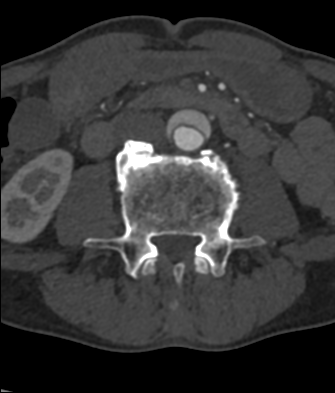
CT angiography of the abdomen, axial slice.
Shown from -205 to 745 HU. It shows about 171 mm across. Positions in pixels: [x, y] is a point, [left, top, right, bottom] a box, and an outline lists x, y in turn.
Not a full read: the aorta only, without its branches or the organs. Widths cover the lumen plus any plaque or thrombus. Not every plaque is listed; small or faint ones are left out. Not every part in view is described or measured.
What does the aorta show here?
Abdominal aorta: [168, 110, 209, 150]
- finding: dissection, with two lumens
- size: measuring 21 by 21 mm
- true lumen: outline [181, 126, 197, 130, 202, 135, 202, 143, 194, 150, 184, 150, 174, 142, 174, 130], on the posterior side
- false lumen: outline [184, 110, 195, 111, 205, 117, 209, 124, 208, 136, 194, 123, 178, 122, 170, 129, 168, 128, 172, 116], on the anterior side, near 260 HU